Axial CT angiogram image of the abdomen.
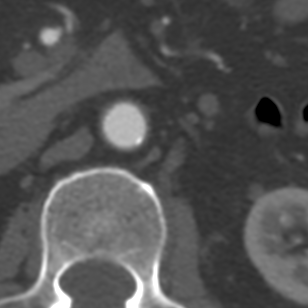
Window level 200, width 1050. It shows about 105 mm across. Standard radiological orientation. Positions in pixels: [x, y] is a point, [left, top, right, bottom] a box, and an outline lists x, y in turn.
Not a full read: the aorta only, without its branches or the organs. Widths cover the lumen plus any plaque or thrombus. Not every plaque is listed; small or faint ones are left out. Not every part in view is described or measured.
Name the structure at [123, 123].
Lumen of the abdominal aorta.
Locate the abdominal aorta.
Outline [120, 103, 133, 105, 143, 115, 145, 136, 138, 147, 118, 147, 104, 132, 106, 113].
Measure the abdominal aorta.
Measuring 16 by 14 mm.
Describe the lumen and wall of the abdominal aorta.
Lumen: near 430 HU. Calcified plaque: [138, 140], along the left posterior wall.
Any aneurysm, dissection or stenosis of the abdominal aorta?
No aneurysm, dissection or stenosis.